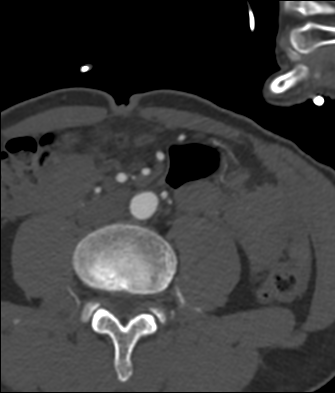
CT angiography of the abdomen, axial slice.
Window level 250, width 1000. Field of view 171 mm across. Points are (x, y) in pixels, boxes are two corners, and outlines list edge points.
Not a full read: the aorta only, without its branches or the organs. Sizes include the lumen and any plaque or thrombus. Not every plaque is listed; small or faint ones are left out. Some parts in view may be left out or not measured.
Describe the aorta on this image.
Abdominal aorta (131, 193)-(156, 218): normal, measuring 15 by 13 mm.